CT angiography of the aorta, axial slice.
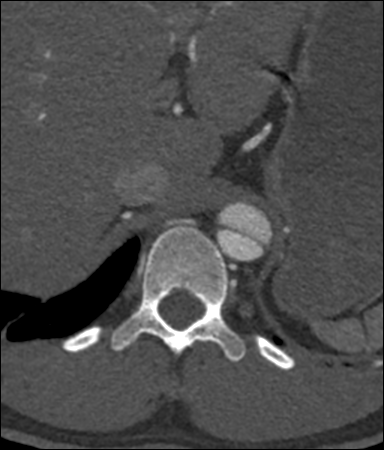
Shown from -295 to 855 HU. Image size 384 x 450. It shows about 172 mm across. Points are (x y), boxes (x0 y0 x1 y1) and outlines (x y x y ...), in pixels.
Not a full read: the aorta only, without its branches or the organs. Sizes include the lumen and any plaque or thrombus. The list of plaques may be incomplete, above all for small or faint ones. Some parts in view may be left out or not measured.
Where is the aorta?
Outline (235 203 253 206 260 210 269 222 269 242 263 252 251 260 239 260 229 255 219 243 219 213 228 204).
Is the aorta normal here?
Dissection, with two lumens.
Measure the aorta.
Measuring 26 by 24 mm.
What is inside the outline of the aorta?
True lumen: (242 246), on the posterior side, near 420 HU. False lumen: outline (235 203 253 206 264 214 270 229 268 243 261 242 241 228 228 227 219 222 219 213 228 204), on the anterior side, near 370 HU.